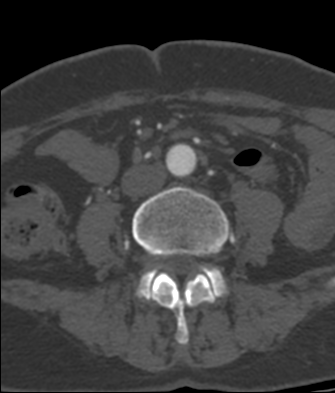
CT angiogram of the abdomen, axial slice.
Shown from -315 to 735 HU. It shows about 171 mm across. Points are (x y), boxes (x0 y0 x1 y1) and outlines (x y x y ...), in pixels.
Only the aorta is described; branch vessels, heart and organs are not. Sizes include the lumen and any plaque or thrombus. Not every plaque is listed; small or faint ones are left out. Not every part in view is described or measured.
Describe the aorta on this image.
Abdominal aorta (166 145 194 175): not aneurysmal, dissected or narrowed, about 16 mm across.